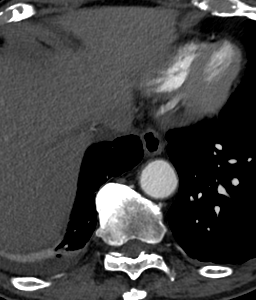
CT angiogram of the chest, axial slice.
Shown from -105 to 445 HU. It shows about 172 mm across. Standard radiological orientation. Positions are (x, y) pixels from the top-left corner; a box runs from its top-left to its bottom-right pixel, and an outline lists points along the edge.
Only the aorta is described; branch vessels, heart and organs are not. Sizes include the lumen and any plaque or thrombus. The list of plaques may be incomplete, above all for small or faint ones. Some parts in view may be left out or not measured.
Aorta:
Descending aorta (139, 159)-(177, 198): no aneurysm, dissection or stenosis, about 27 mm across.
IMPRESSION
No aneurysm, dissection or stenosis here.